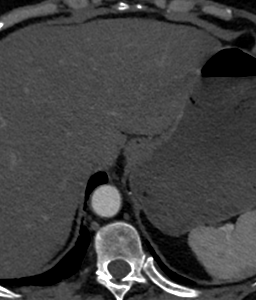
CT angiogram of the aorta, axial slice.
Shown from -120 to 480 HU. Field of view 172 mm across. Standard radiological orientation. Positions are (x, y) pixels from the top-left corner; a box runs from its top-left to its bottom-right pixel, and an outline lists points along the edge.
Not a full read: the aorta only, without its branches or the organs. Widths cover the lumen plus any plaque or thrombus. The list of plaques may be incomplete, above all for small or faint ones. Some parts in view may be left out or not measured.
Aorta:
Aorta outline (101, 186) (114, 187) (119, 194) (118, 209) (109, 216) (97, 213) (92, 206) (93, 194): no aneurysm, dissection or stenosis, about 20 mm across.
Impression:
No aneurysm, dissection or stenosis here.